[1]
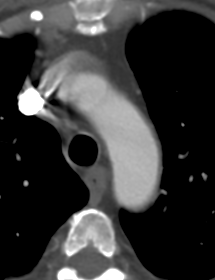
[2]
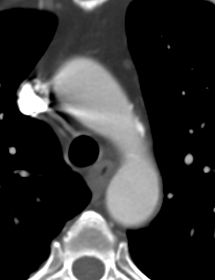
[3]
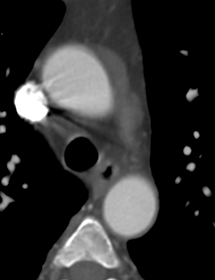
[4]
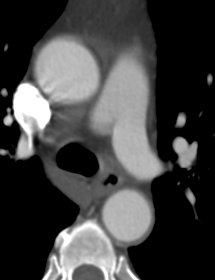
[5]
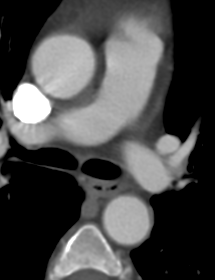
CT angiogram of the aorta, axial stack going downward.
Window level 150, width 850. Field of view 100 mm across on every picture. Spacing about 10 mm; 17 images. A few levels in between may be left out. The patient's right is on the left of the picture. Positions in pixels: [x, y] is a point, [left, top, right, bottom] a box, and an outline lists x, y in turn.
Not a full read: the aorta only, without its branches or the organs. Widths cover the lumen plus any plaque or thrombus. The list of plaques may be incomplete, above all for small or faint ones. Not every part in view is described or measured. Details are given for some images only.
Image 4. Ascending aorta [36, 40, 98, 101]: single lumen, without aneurysm or stenosis, 31 x 27 mm. Descending thoracic aorta [103, 191, 150, 241]: no aneurysm, dissection or stenosis, diameter about 23 mm.
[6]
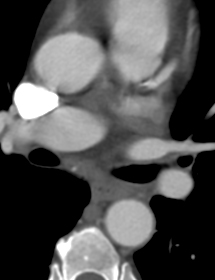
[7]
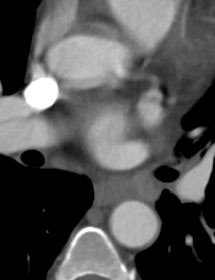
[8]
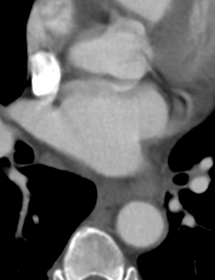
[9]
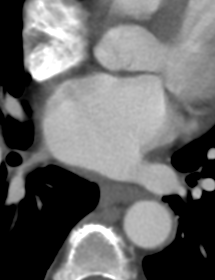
Image 9. Descending thoracic aorta [125, 201, 170, 246]: not aneurysmal, dissected or narrowed, 22 x 21 mm.
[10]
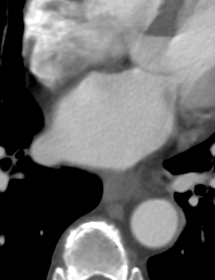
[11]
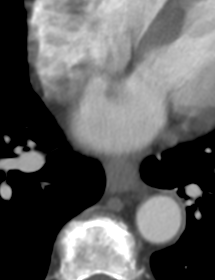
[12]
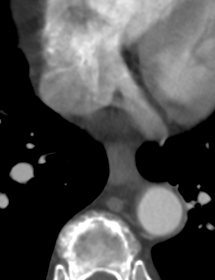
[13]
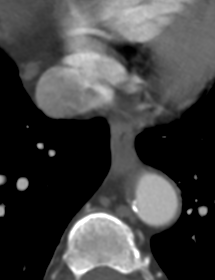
Image 11. Descending thoracic aorta [138, 197, 180, 241]: not aneurysmal, dissected or narrowed, diameter about 21 mm.
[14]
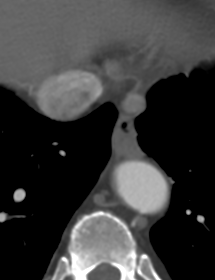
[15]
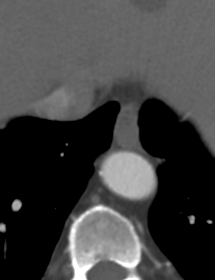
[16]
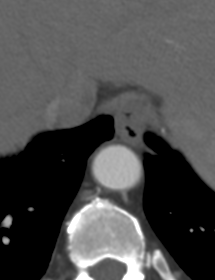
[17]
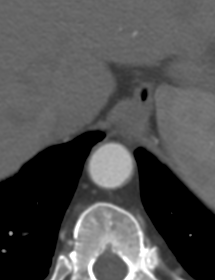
Image 17. Aorta [90, 144, 131, 187]: single lumen, without aneurysm or stenosis, 21 x 19 mm.
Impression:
No aneurysm, dissection or stenosis on these images. Atherosclerosis, with calcified and non-calcified wall material.